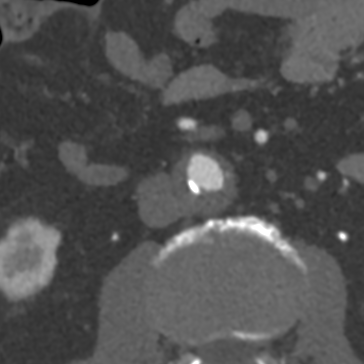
Transverse CT angiography image through the abdomen.
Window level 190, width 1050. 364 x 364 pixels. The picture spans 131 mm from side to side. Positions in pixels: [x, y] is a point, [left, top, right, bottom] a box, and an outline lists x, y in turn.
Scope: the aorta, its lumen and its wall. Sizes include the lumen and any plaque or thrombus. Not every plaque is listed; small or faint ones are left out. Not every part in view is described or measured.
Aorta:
Abdominal aorta [175, 152, 236, 214]: non-enhancing thickening of the wall that narrows the lumen, 24 x 22 mm. Contrast-filled lumen: outline [194, 154, 205, 155, 217, 163, 223, 175, 220, 188, 198, 190, 187, 181, 188, 164], on the anterior side, 35% of the cross-section, about 430 HU. Wall thickening: [211, 202], around most of the circumference.
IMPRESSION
Non-enhancing wall thickening of the abdominal aorta.